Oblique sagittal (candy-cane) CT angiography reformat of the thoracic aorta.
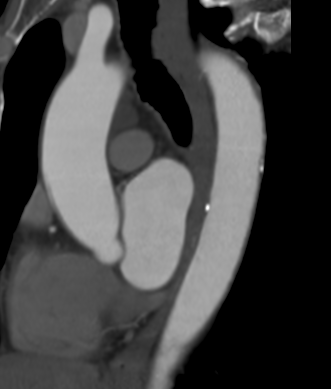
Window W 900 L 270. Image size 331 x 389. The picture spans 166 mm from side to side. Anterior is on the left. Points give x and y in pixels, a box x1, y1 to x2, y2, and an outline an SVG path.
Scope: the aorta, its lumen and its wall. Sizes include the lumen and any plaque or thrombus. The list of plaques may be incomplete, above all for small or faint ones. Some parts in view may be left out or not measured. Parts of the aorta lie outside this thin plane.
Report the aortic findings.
Ascending aorta: x1=43 y1=47 x2=122 y2=239
- finding: no aneurysm, dissection or stenosis
- size: greatest width here about 31 mm
Descending aorta: outline M213 55L226 57L245 75L259 105L261 174L256 178L242 249L231 276L205 321L179 346L173 363L163 373V385L155 388L165 331L198 248L207 216L205 207L212 198L219 123L216 98L204 64L207 56Z
- finding: single lumen, without aneurysm or stenosis
- size: up to about 22 mm wide on this picture
- calcified plaque: (x=207, y=207)